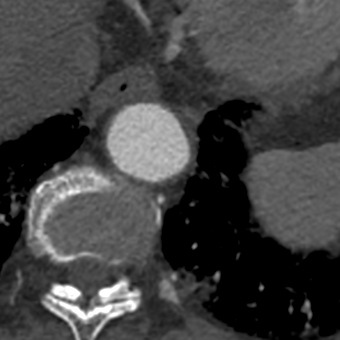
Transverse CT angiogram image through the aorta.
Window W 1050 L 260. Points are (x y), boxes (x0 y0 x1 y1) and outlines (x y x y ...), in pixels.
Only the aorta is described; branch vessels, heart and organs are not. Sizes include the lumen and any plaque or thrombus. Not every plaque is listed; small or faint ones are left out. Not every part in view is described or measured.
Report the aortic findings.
Aorta (105 99 194 183): no dissection or stenosis seen. Lumen: outline (138 103 166 110 178 122 187 143 187 162 164 178 147 180 129 174 119 168 108 148 108 136 117 115). Non-calcified wall material: outline (152 99 173 103 187 115 194 131 192 152 188 151 179 122 166 109 152 105), along the left anterior wall, about 30 HU.